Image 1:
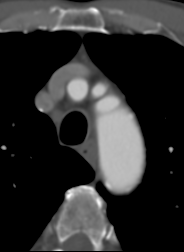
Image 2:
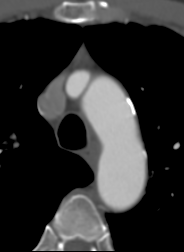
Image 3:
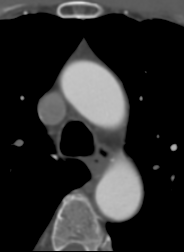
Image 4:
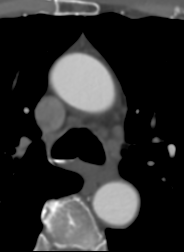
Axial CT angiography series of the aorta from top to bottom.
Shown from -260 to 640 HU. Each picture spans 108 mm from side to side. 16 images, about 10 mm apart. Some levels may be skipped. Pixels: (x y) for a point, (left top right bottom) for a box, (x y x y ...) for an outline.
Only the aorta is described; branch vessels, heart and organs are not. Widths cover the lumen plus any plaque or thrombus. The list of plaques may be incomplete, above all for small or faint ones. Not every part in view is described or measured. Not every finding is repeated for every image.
Image 3. Ascending aorta outline (80 61 95 63 102 67 118 84 123 100 123 115 116 125 103 126 94 123 83 115 66 97 62 87 62 76 68 66): no aneurysm, dissection or stenosis, short axis about 29 mm (oblique cut). Descending thoracic aorta outline (116 160 124 161 132 169 139 185 139 199 136 208 130 215 123 218 114 218 106 215 100 209 96 199 98 184): no aneurysm, dissection or stenosis, about 25 mm wide, cut at a slant.
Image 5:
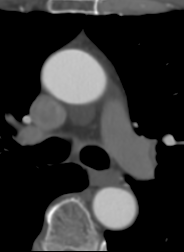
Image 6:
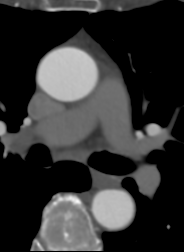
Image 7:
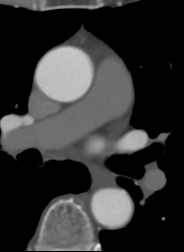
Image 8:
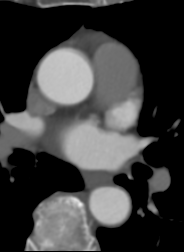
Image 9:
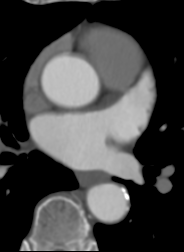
Image 8. Ascending aorta outline (62 49 71 49 77 52 87 62 91 71 90 90 77 102 62 103 49 98 42 91 38 82 38 71 42 62 51 53): not aneurysmal, dissected or narrowed, about 32 mm across. Descending thoracic aorta outline (103 187 116 188 126 194 128 199 126 214 115 223 104 223 90 209 91 194 96 189): single lumen, without aneurysm or stenosis, measuring 24 by 22 mm.
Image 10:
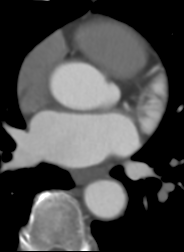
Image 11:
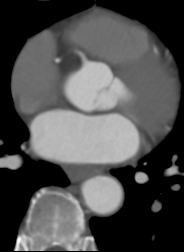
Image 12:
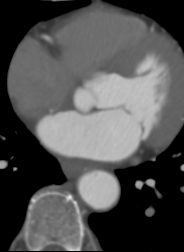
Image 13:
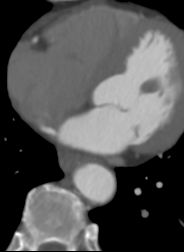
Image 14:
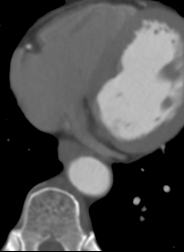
Image 14. Descending thoracic aorta outline (80 158 95 159 106 168 109 182 102 192 96 194 83 192 71 181 69 175 71 164): no aneurysm, dissection or stenosis, 25 x 20 mm.
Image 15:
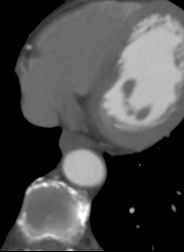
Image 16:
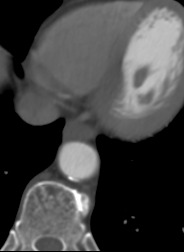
Image 16. Aorta outline (70 143 86 145 94 152 95 167 87 176 71 179 61 169 63 147): not aneurysmal, dissected or narrowed, 22 x 21 mm. Calcified plaque: (70 177), on the posterior side.
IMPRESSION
No aneurysm, dissection or stenosis on these images. Atherosclerosis, with calcified plaque.